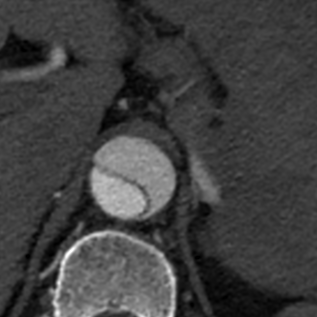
CT angiogram of the aorta, axial slice.
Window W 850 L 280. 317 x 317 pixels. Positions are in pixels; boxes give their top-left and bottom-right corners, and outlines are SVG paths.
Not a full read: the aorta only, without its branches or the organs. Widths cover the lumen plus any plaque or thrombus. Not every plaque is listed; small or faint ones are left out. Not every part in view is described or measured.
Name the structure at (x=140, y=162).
False lumen of the aorta.
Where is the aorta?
x1=90 y1=135 x2=174 y2=219.
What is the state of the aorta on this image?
Dissected, with a true and a false lumen.
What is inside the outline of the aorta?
True lumen: (x=105, y=188), along the right posterior wall, about 430 HU. False lumen: outline M120 135L148 139L172 165L174 189L165 205L154 213L148 209V193L139 184L114 170L95 167L93 155Z, on the left anterior side, about 330 HU.